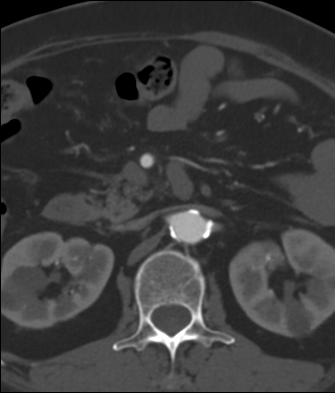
CT angiogram of the aorta, axial slice.
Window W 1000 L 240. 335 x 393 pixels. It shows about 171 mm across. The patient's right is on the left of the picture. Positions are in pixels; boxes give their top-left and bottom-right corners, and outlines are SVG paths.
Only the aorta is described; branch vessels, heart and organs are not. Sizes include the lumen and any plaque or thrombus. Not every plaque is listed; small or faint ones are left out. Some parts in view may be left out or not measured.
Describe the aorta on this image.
Aorta x1=165 y1=208 x2=207 y2=244: single lumen, without aneurysm or stenosis, 23 x 19 mm. Contrast-filled lumen: (x=189, y=227). Calcified plaque: (x=173, y=234), along the right posterior wall; (x=194, y=212), on the anterior side; (x=206, y=234), along the left posterior wall.